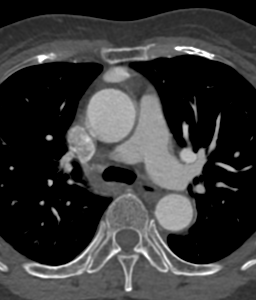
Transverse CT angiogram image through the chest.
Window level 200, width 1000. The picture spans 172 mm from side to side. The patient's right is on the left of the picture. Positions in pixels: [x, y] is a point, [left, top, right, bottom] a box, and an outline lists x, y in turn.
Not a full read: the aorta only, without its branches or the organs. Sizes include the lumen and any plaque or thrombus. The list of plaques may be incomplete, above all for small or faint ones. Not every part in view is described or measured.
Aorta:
Ascending aorta [86, 89, 135, 141]: borderline calibre; not dissected or narrowed, diameter about 35 mm.
Descending thoracic aorta [155, 194, 192, 230]: not aneurysmal, dissected or narrowed, about 25 mm across.
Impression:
Borderline calibre of the ascending aorta.